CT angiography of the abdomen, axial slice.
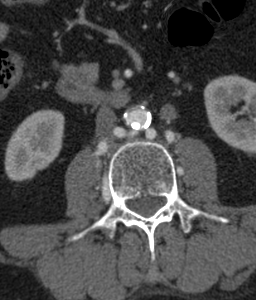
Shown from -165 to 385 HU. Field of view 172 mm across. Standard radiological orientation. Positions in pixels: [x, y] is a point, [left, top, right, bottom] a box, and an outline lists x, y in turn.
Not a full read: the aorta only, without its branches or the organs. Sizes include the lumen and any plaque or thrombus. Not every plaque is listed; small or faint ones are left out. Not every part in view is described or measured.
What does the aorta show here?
Abdominal aorta [124, 105, 151, 130]: luminal narrowing, measuring 19 by 17 mm. Lumen: [137, 114], taking 35% of the vessel's area, about 220 HU. Calcified plaque: [125, 115], on the right side; [142, 107], along the anterior wall; [147, 124], along the left posterior wall.